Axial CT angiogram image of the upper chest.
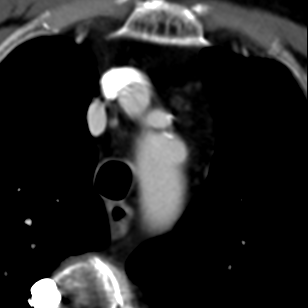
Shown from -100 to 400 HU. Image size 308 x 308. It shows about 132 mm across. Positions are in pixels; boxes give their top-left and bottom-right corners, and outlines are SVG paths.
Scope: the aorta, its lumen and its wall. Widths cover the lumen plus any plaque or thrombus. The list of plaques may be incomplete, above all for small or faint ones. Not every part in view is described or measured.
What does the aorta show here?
Aortic arch: x1=135 y1=116 x2=185 y2=228
- finding: not aneurysmal, dissected or narrowed
- size: seen along its length, about 20 mm in width
- lumen: about 240 HU